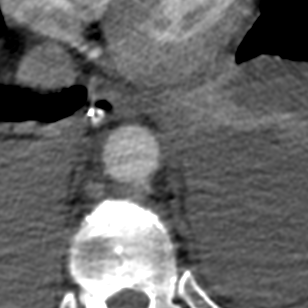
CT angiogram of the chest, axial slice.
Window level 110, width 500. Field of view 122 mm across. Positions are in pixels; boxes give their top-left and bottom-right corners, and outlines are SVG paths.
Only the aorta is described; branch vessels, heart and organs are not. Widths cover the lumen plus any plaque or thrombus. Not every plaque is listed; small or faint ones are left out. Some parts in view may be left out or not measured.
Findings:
Descending thoracic aorta outline M127 125L146 128L158 143V166L144 185H131L116 180L105 169L103 146L113 131Z: single lumen, without aneurysm or stenosis, about 23 mm across. Lumen: about 180 HU.
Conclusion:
No aneurysm, dissection or stenosis here.